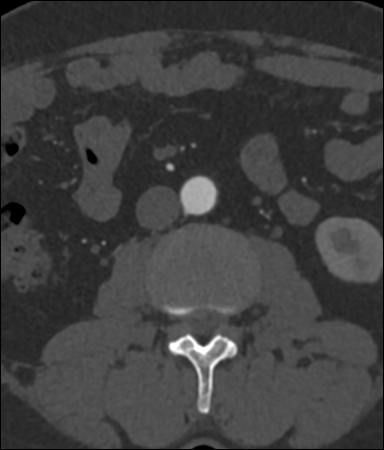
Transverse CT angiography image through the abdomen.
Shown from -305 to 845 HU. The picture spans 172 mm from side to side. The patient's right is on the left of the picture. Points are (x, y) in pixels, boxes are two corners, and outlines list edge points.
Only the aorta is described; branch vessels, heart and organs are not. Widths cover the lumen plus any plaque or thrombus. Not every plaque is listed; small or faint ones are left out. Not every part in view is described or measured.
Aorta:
Abdominal aorta (180, 177)-(215, 213): single lumen, without aneurysm or stenosis, about 17 mm across.
Conclusion:
No aneurysm, dissection or stenosis here.